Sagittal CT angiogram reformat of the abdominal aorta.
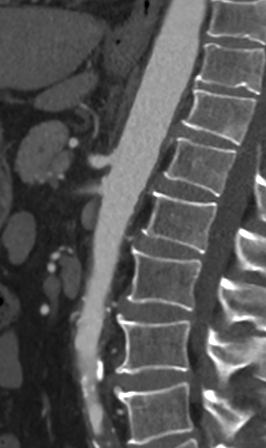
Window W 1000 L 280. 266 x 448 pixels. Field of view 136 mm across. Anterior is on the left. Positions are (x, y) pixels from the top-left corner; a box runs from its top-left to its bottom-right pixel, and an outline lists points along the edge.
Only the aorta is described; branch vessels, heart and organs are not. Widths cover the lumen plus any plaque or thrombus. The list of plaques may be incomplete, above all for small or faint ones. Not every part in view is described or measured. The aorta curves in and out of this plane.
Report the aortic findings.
Aorta from the descending thoracic part to the abdominal part outline (172, 0) (205, 0) (198, 49) (142, 190) (144, 199) (118, 248) (102, 379) (96, 399) (86, 399) (69, 363) (69, 342) (77, 303) (87, 292) (86, 262) (94, 259) (89, 241) (102, 206) (97, 182) (111, 170) (108, 156) (119, 144): single lumen, without aneurysm or stenosis, greatest width here about 22 mm. Non-calcified plaque or thrombus: outline (71, 341) (77, 351) (78, 366) (81, 372) (79, 375) (74, 375) (72, 372) (73, 367) (70, 363) (72, 356) (69, 351) (69, 342); outline (88, 260) (93, 261) (93, 266) (90, 276) (84, 284); outline (106, 314) (111, 318) (109, 329) (111, 333) (106, 334) (107, 338) (103, 346) (105, 349) (99, 355) (98, 341). Calcified plaque: (99, 372).